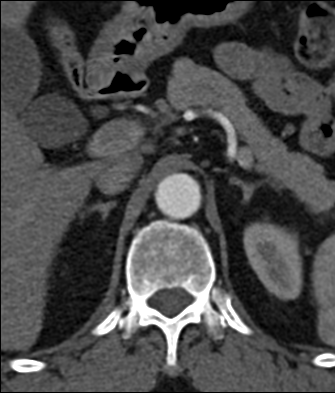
Transverse CT angiography image through the abdomen.
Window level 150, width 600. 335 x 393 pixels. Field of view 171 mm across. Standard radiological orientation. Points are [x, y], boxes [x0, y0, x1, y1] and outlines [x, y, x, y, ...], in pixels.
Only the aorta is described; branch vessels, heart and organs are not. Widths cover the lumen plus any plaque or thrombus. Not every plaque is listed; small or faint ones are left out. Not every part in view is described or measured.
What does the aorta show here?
Abdominal aorta outline [173, 174, 186, 174, 198, 186, 198, 206, 189, 215, 171, 216, 157, 203, 159, 184]: not aneurysmal, dissected or narrowed, diameter about 22 mm.